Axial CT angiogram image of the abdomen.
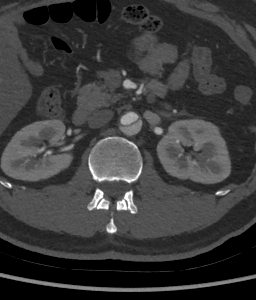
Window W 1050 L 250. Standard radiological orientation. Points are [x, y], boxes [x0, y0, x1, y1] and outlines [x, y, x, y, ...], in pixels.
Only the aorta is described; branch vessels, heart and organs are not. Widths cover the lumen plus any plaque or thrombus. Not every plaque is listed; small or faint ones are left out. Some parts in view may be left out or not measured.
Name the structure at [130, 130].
False lumen of the abdominal aorta.
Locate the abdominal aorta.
Outline [129, 112, 136, 114, 141, 121, 140, 128, 131, 134, 128, 134, 122, 130, 121, 123, 122, 116].
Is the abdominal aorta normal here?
Dissection.
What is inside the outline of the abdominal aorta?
True lumen: outline [129, 112, 133, 112, 138, 117, 128, 124, 121, 123, 122, 116], along the anterior wall, near 400 HU. False lumen: outline [139, 120, 141, 121, 141, 125, 136, 132, 133, 131, 131, 134, 128, 134, 122, 129, 122, 127, 131, 126], along the posterior wall, near 270 HU.